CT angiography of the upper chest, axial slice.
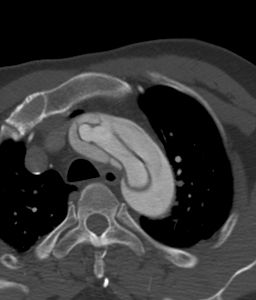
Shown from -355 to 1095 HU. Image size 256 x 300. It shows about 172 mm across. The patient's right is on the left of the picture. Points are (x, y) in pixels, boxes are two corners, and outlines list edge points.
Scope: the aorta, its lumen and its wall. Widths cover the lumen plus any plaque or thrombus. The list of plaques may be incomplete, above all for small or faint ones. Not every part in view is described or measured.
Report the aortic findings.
Aortic arch: outline (86, 113) (103, 113) (128, 119) (141, 127) (158, 145) (171, 166) (174, 180) (173, 202) (164, 216) (151, 217) (133, 209) (126, 202) (121, 193) (120, 180) (123, 176) (122, 172) (108, 163) (91, 161) (72, 147) (69, 141) (70, 128) (77, 117)
- finding: dissection, with two lumens
- size: seen along its length, about 35 mm in width
- true lumen: (134, 168)
- false lumen: (160, 196), near 520 HU